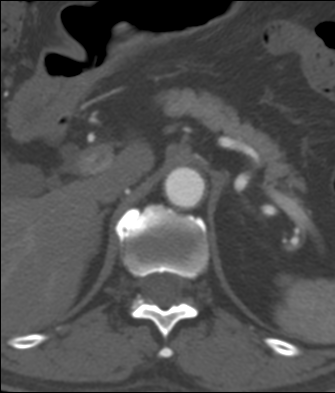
Axial CT angiogram image of the aorta.
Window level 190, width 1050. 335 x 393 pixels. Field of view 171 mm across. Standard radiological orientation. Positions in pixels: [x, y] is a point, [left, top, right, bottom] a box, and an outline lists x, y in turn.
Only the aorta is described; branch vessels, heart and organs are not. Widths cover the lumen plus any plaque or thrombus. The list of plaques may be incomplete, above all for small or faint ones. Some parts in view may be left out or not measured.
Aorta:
Aorta [162, 166, 207, 210]: single lumen, without aneurysm or stenosis, measuring 24 by 23 mm. Lumen: [184, 187], about 410 HU.
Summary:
No aneurysm, dissection or stenosis here.